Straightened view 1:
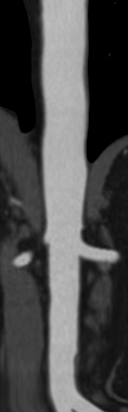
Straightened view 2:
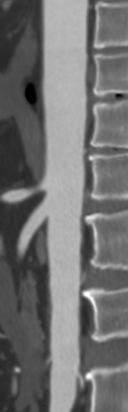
CT angiography: the aorta straightened along its center line, two perpendicular views.
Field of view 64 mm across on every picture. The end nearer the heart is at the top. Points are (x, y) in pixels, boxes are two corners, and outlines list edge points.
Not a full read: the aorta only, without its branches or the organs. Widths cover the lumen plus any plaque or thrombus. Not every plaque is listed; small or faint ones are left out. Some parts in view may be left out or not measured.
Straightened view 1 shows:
Aorta from the descending thoracic part to the abdominal part (41, 0)-(89, 411): single lumen, without aneurysm or stenosis, greatest width here about 22 mm.
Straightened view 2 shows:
Aorta from the descending thoracic part to the abdominal part (42, 0)-(89, 411): no aneurysm, dissection or stenosis, greatest width here about 22 mm.
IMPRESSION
No aneurysm, dissection or stenosis here.